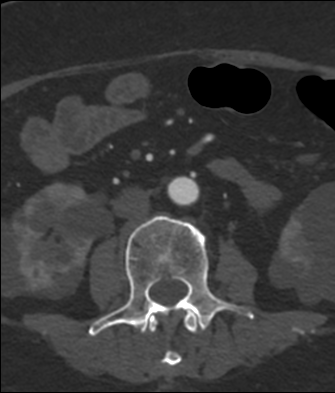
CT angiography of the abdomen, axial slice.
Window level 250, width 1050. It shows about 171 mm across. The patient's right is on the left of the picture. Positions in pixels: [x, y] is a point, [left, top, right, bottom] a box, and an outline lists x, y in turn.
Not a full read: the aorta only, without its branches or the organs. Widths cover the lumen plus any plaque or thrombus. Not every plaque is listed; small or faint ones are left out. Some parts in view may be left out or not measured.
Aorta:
Abdominal aorta [168, 177, 197, 203]: not aneurysmal, dissected or narrowed, measuring 16 by 14 mm.
Conclusion:
No aneurysm, dissection or stenosis here.